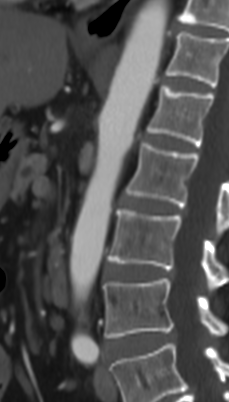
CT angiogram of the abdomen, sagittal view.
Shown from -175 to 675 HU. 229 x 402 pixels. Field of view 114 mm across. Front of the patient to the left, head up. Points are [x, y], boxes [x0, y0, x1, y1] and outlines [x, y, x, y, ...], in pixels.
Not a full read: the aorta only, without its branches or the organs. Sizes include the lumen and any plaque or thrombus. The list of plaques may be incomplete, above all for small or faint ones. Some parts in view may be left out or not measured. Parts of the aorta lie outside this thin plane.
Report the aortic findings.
Aorta from the descending thoracic part to the abdominal part outline [150, 0, 165, 1, 161, 58, 135, 128, 132, 145, 124, 154, 121, 162, 97, 272, 87, 296, 83, 300, 77, 300, 70, 272, 73, 242, 71, 239, 97, 159, 98, 119, 94, 116, 103, 107, 114, 71, 121, 60, 122, 47, 132, 31, 133, 24, 141, 9]: single lumen, without aneurysm or stenosis, only partly in this plane.